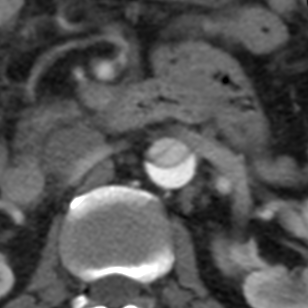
Transverse CT angiography image through the aorta.
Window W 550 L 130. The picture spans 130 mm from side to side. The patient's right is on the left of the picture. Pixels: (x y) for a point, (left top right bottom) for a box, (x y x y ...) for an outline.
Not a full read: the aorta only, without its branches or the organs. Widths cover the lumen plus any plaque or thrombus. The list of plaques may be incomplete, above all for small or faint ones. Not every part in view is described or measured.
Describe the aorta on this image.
Aorta: outline (159 139 174 139 184 144 195 157 194 173 181 186 160 186 147 173 149 150)
- finding: dissection
- size: about 21 mm across
- true lumen: outline (159 139 174 139 184 144 190 156 185 156 176 167 160 167 149 154 150 148), on the anterior side
- false lumen: (173 177), along the posterior wall, about 350 HU